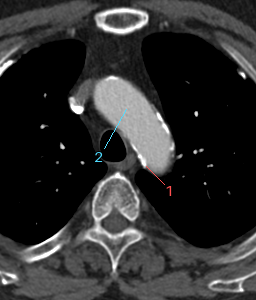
CT angiography of the upper chest, axial slice.
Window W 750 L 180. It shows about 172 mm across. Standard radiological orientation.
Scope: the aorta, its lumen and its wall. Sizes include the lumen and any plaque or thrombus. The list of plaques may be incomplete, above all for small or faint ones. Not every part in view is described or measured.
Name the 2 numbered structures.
1. Calcified plaque in the aortic arch.
2. Patent lumen of the aortic arch.
No aneurysm, dissection or stenosis here. Atherosclerosis, with calcified plaque.